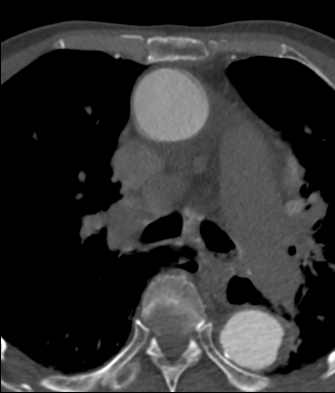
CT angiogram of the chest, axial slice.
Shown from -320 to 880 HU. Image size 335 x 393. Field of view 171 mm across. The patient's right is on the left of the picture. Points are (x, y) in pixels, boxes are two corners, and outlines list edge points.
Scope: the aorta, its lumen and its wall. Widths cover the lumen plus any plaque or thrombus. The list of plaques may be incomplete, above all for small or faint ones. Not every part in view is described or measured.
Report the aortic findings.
Ascending aorta: outline (161, 68) (177, 69) (187, 73) (205, 92) (207, 116) (202, 126) (190, 137) (158, 140) (149, 137) (139, 127) (134, 107) (136, 89) (145, 76)
- finding: slightly wide (borderline), with no dissection or stenosis
- size: measuring 39 by 37 mm
- contrast-filled lumen: near 370 HU
Descending aorta: outline (245, 309) (272, 310) (279, 314) (289, 327) (289, 351) (275, 366) (252, 370) (248, 367) (233, 366) (225, 358) (219, 340) (219, 331) (235, 313)
- finding: mild dilatation
- size: diameter about 34 mm
- non-calcified wall material: (284, 348), on the left side